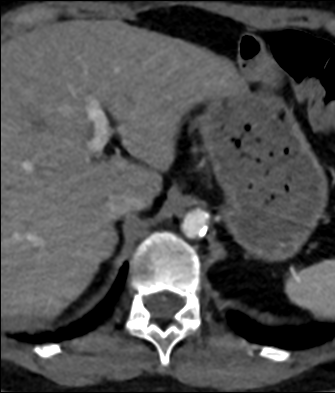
CT angiogram of the aorta, axial slice.
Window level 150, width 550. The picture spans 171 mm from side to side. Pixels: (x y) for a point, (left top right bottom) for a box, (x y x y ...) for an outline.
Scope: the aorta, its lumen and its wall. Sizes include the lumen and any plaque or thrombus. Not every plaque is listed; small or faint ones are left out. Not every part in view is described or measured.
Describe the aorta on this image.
Aorta outline (194 211 203 211 207 215 207 230 201 237 191 237 183 229 185 217): not aneurysmal, dissected or narrowed, measuring 15 by 13 mm. Lumen: (193 223). Calcified plaque: (203 231), on the left posterior side.